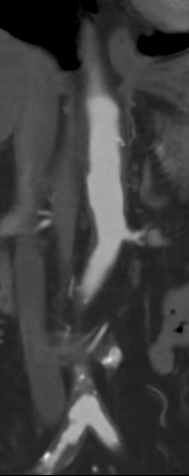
CT angiogram of the abdomen, coronal view.
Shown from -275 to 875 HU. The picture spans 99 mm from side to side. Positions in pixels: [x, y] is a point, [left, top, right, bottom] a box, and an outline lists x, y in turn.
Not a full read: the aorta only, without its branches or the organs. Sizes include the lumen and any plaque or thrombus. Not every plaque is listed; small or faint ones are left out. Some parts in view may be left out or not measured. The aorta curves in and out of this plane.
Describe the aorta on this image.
Aorta from the diaphragm to the abdominal part [82, 86, 127, 297]: not aneurysmal, dissected or narrowed, only partly in this plane. Non-calcified plaque or thrombus: [94, 240].
Abdominal aorta [69, 386, 110, 425]: no aneurysm, dissection or stenosis, greatest width here about 15 mm. Contrast-filled lumen: [86, 411]. Non-calcified plaque or thrombus: [76, 393], about 100 HU.